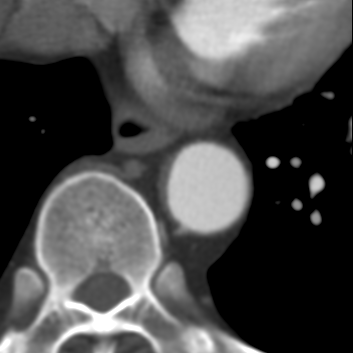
Axial CT angiography image of the chest.
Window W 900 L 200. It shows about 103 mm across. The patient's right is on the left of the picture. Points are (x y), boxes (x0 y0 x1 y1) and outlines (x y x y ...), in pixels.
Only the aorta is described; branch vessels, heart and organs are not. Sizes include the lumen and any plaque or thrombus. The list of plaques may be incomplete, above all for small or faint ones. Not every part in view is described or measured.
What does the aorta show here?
Descending thoracic aorta: (158 144 246 232)
- finding: not aneurysmal, dissected or narrowed
- size: about 26 mm across
- lumen: about 440 HU
- non-calcified plaque or thrombus: outline (169 156 174 159 168 172 166 203 162 204 158 176), on the right side, about 60 HU